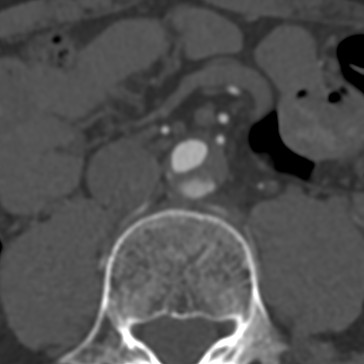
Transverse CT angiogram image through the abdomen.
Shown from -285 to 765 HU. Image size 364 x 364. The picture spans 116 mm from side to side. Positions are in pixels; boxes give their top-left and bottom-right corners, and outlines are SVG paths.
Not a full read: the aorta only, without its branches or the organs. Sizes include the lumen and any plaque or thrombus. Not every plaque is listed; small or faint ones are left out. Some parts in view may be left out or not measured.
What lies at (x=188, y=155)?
True lumen of the abdominal aorta.
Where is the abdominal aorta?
x1=167 y1=139 x2=225 y2=196.
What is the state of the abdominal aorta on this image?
Dissection.
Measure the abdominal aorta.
20 x 18 mm.
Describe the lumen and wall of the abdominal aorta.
True lumen: (x=188, y=155), on the right anterior side. Non-calcified plaque or thrombus: (x=204, y=179), along the left posterior wall, near 110 HU.